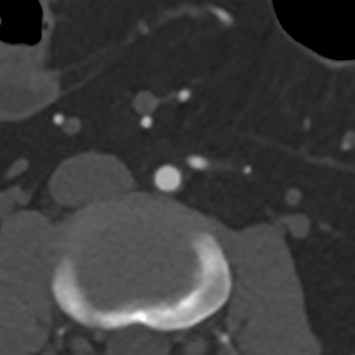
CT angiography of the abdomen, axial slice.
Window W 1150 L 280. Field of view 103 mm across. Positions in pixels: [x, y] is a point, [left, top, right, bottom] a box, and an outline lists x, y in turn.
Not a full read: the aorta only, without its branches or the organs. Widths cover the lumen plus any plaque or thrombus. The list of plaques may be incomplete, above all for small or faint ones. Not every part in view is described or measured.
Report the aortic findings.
Abdominal aorta [155, 167, 177, 189]: normal, about 7 mm across.